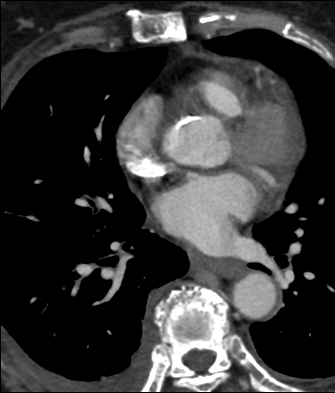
Axial CT angiography image of the chest.
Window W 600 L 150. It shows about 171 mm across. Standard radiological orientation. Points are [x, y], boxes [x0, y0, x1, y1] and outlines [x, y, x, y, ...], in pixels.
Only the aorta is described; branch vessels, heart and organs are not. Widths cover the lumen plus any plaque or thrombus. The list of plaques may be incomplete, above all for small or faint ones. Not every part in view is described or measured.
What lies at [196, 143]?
Lumen of the proximal ascending aorta.
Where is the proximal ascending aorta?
[164, 115, 230, 167].
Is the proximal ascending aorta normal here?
Not aneurysmal, dissected or narrowed.
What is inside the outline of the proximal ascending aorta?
Lumen: about 250 HU.
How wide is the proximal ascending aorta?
Short axis about 26 mm (oblique cut).
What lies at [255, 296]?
Lumen of the descending thoracic aorta.
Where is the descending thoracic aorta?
[232, 270, 282, 320].
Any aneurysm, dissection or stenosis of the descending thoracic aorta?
Not aneurysmal, dissected or narrowed.
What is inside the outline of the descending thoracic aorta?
Lumen: outline [250, 274, 263, 275, 273, 285, 274, 302, 260, 316, 247, 315, 234, 304, 234, 291, 237, 284]. Non-calcified plaque or thrombus: [241, 276], along the right anterior wall; [278, 294], on the left side.
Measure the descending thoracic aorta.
28 x 23 mm.